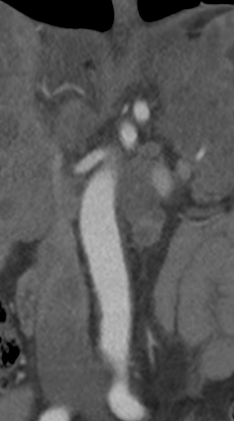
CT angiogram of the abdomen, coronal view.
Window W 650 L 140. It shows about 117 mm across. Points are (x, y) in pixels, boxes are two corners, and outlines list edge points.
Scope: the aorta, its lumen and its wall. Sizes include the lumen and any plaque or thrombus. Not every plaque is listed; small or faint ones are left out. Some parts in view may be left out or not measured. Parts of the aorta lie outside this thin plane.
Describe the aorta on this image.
Abdominal aorta outline (100, 173) (110, 173) (113, 181) (111, 184) (113, 220) (126, 273) (129, 321) (125, 359) (121, 360) (124, 367) (117, 367) (114, 359) (102, 347) (104, 317) (102, 301) (92, 274) (90, 256) (86, 250) (81, 228) (81, 209) (86, 190) (95, 175): single lumen, without aneurysm or stenosis, up to about 17 mm wide on this picture.